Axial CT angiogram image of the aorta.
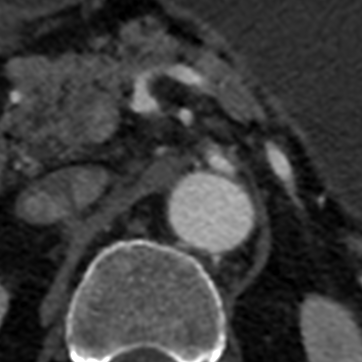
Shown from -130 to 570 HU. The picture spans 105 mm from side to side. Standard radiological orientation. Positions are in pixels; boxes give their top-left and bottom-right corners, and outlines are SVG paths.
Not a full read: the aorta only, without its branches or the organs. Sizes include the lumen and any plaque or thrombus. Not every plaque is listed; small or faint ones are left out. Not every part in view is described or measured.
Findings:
Aorta x1=167 y1=156 x2=254 y2=254: mild dilatation, 27 x 25 mm.
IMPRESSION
Mild dilatation of the aorta.